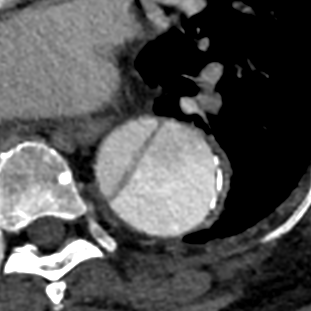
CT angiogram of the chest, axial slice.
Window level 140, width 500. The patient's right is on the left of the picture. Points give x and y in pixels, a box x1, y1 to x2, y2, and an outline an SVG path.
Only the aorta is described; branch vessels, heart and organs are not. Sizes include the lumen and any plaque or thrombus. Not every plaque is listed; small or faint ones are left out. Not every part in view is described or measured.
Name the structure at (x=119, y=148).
True lumen of the descending aorta.
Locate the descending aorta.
x1=93 y1=118 x2=228 y2=237.
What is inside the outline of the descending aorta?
True lumen: (x=119, y=148), on the right anterior side, near 230 HU. False lumen: (x=162, y=188), about 280 HU. Non-calcified wall material: (x=215, y=204), on the left posterior side; (x=216, y=150), on the left anterior side; (x=223, y=190), on the left side. Wall calcification: (x=219, y=180), along the left wall.
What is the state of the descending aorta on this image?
Dissected, with a true and a false lumen.